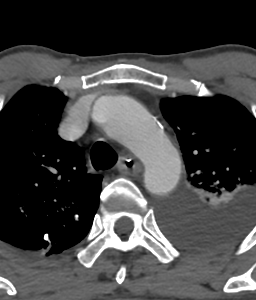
CT angiography of the upper chest, axial slice.
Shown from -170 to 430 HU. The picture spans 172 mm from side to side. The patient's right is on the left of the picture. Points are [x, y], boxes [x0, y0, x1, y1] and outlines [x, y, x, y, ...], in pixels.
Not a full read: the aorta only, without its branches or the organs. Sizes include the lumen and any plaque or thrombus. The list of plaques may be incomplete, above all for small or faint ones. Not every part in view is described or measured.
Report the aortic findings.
Aortic arch: outline [101, 96, 126, 96, 131, 98, 162, 124, 164, 127, 164, 134, 176, 150, 180, 161, 180, 172, 177, 182, 169, 191, 162, 194, 150, 191, 145, 185, 145, 165, 143, 162, 127, 146, 110, 136, 104, 127, 93, 119, 93, 106, 95, 101]
- finding: single lumen, without aneurysm or stenosis
- size: cut lengthwise, about 28 mm wide
- calcified plaque: [161, 126]